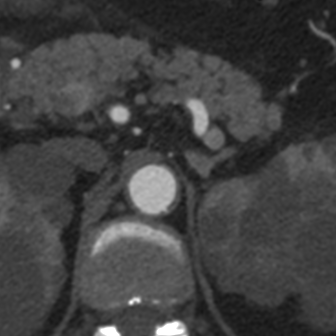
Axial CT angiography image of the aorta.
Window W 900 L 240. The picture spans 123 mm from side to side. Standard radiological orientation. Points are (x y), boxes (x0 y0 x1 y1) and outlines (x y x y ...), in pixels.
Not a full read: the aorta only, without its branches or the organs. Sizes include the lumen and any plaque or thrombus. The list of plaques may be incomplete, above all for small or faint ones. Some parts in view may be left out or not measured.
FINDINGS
Aorta (128 166 177 214): single lumen, without aneurysm or stenosis, 19 x 18 mm.
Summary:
No aneurysm, dissection or stenosis here.